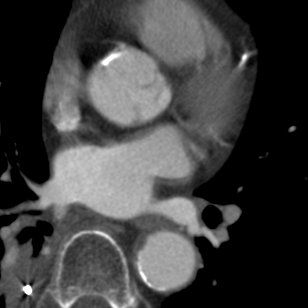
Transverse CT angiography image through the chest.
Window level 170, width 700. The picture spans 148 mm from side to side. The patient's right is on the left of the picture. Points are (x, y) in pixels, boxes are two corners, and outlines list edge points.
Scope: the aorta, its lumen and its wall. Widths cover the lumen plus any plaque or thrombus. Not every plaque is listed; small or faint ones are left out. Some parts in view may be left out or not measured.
FINDINGS
Proximal ascending aorta outline (128, 51) (144, 54) (154, 63) (156, 72) (169, 89) (169, 100) (166, 106) (153, 117) (123, 127) (114, 124) (95, 109) (90, 97) (89, 82) (92, 74) (106, 58) (110, 55) (123, 55): borderline in width, below aneurysm size; no dissection or stenosis, measuring 38 by 35 mm. Calcified plaque: (110, 58), along the right anterior wall.
Descending aorta outline (156, 227) (170, 229) (183, 235) (194, 253) (194, 265) (190, 276) (183, 283) (166, 291) (148, 286) (139, 276) (135, 265) (136, 248) (141, 240): not aneurysmal, dissected or narrowed, 30 x 29 mm. Contrast-filled lumen: outline (158, 232) (179, 235) (188, 242) (193, 251) (194, 263) (190, 275) (174, 287) (167, 288) (162, 283) (154, 283) (142, 265) (149, 236). Non-calcified wall material: (144, 241), on the right anterior side, near 70 HU. Calcified plaque: (143, 276), on the right posterior side.
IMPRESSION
Borderline calibre of the proximal ascending aorta. Atherosclerosis, with calcified plaque and non-calcified plaque or thrombus.